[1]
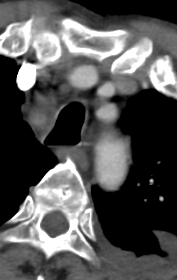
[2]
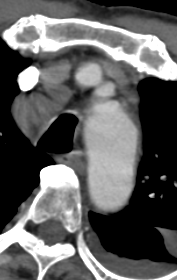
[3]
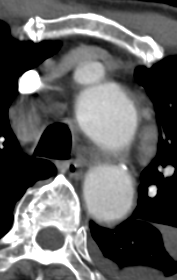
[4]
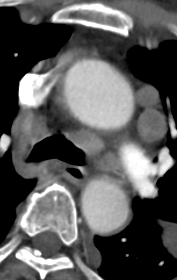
CT angiogram of the aorta, axial stack going downward.
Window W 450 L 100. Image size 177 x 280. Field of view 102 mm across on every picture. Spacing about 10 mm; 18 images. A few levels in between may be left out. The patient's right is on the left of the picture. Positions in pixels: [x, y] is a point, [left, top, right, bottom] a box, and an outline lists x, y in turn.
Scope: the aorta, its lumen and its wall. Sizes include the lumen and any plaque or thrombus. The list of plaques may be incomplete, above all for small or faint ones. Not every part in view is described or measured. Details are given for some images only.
Image 1. Aortic arch [96, 137, 127, 188]: single lumen, without aneurysm or stenosis, short axis about 18 mm (oblique cut).
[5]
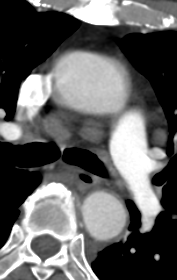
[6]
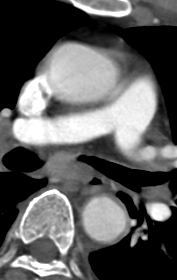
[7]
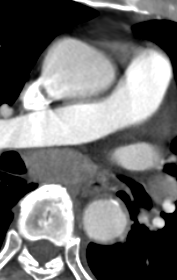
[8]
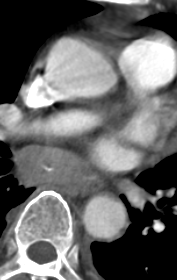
Image 7. Proximal ascending aorta [39, 39, 113, 99]: slightly wide (borderline), with no dissection or stenosis, short axis about 35 mm (oblique cut). Descending aorta [82, 193, 127, 241]: no aneurysm, dissection or stenosis, about 27 mm across. Non-calcified wall material: [116, 199], along the anterior wall.
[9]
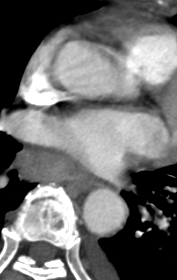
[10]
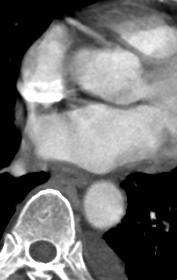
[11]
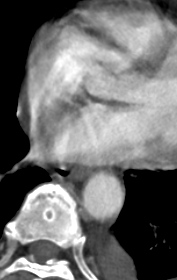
Image 11. Descending aorta [83, 173, 123, 218]: single lumen, without aneurysm or stenosis, measuring 27 by 24 mm.
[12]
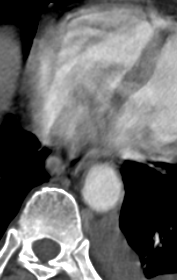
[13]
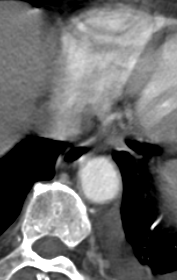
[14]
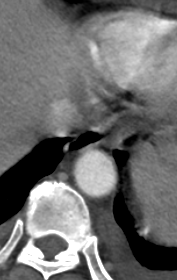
Image 12. Descending aorta [83, 164, 123, 211]: no aneurysm, dissection or stenosis, 28 x 23 mm.
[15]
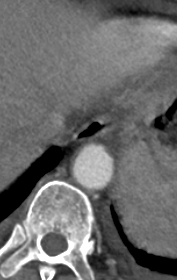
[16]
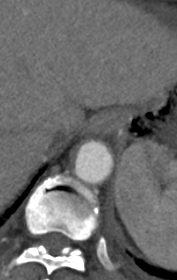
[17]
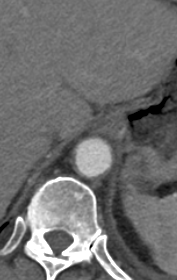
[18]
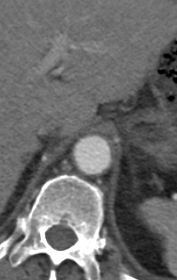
Image 17. Aorta [71, 139, 111, 179]: no aneurysm, dissection or stenosis, measuring 25 by 23 mm. Non-calcified wall material: [73, 160], on the right posterior side.
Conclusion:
Borderline calibre of the ascending aorta, seen from images 4 to 7. No dissection or stenosis on these images. Atherosclerosis, with non-calcified plaque or thrombus.